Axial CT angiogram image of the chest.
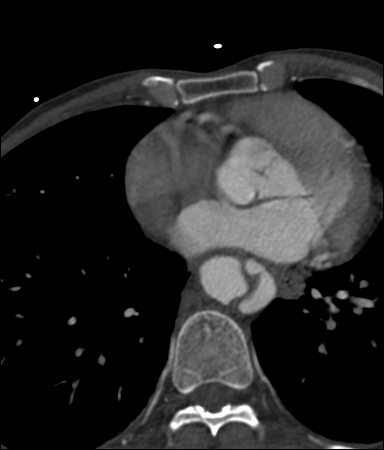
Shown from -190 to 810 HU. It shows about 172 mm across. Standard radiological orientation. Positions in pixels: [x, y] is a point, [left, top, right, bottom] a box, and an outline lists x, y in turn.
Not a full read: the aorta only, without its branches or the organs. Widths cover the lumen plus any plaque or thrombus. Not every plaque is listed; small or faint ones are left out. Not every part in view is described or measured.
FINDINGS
Descending aorta [200, 255, 275, 312]: dissected, with a true and a false lumen, measuring 36 by 23 mm. True lumen: outline [215, 256, 237, 258, 241, 263, 240, 271, 247, 286, 242, 296, 221, 302, 204, 290, 200, 267], along the right wall. False lumen: [264, 291], on the left side, near 420 HU.
Conclusion:
Dissection of the descending aorta.